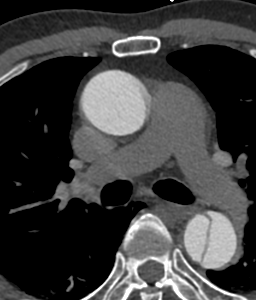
Axial CT angiogram image of the chest.
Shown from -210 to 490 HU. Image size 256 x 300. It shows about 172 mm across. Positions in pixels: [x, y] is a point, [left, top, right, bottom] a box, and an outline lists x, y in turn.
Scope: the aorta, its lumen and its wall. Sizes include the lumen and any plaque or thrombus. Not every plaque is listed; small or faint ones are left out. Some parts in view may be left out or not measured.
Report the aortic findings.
Ascending aorta [82, 71, 145, 134]: mild dilatation, about 43 mm across.
Descending thoracic aorta [184, 212, 235, 267]: dissected, with a true and a false lumen, about 36 mm across. True lumen: [196, 236], on the right side. False lumen: outline [210, 212, 219, 213, 224, 216, 229, 221, 235, 235, 235, 248, 233, 254, 226, 262, 218, 267, 210, 267, 210, 228, 212, 221], on the left side, near 320 HU.
The ascending aorta is spared here and on the rest of the scan: Stanford type B.